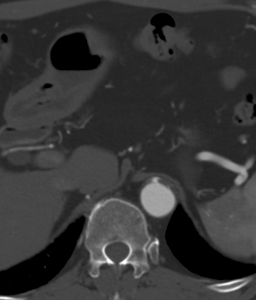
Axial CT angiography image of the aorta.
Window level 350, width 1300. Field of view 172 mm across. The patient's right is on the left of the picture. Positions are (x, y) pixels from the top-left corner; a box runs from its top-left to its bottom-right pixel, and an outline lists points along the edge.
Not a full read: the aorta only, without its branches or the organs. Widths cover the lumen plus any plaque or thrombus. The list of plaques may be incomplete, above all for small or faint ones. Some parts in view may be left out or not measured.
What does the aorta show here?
Aorta (141, 183)-(174, 216): no aneurysm, dissection or stenosis, measuring 24 by 21 mm.